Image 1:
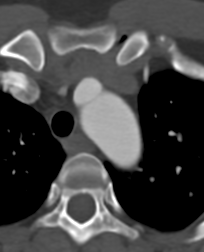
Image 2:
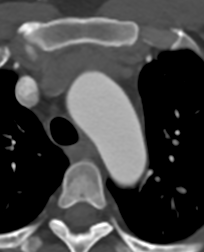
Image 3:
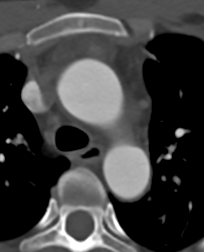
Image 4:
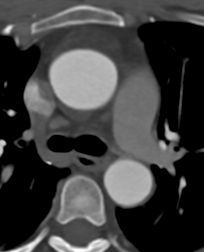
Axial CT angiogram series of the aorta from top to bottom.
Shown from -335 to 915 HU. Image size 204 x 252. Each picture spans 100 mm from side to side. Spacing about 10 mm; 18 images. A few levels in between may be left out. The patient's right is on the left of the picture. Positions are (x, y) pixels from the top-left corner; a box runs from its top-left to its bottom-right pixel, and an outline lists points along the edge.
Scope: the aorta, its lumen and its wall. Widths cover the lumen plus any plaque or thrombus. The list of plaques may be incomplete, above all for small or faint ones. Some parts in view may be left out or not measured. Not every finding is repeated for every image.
Image 3. Ascending aorta (58, 60)-(120, 122): normal, short axis about 29 mm (oblique cut). Descending thoracic aorta (105, 147)-(148, 196): unremarkable, short axis about 22 mm (oblique cut).
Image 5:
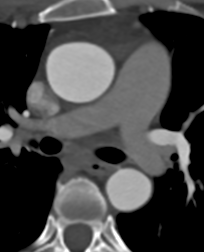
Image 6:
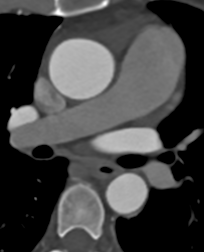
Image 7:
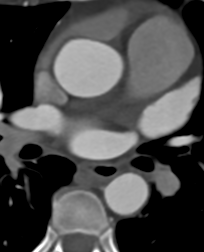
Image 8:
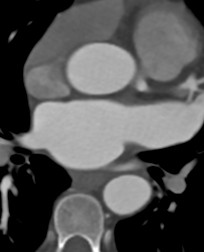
Image 5. Ascending aorta (47, 44)-(112, 100): not aneurysmal, dissected or narrowed, 33 x 28 mm. Descending thoracic aorta (108, 170)-(149, 208): unremarkable, measuring 21 by 19 mm.
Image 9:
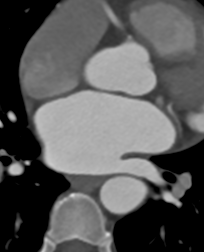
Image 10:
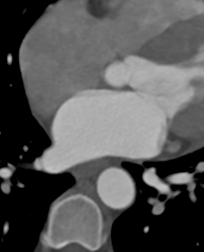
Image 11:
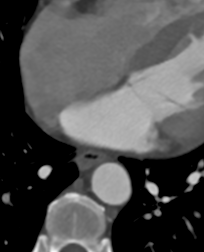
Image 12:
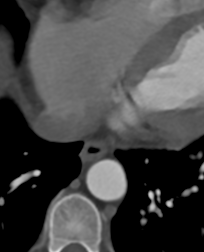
Image 12. Descending thoracic aorta (88, 162)-(124, 199): normal, about 19 mm across.
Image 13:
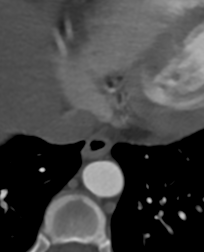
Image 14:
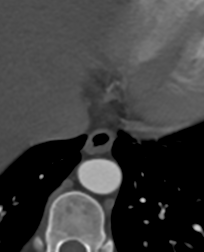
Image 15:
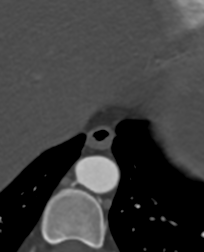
Image 15. Descending thoracic aorta (76, 157)-(116, 191): normal, 21 x 17 mm.
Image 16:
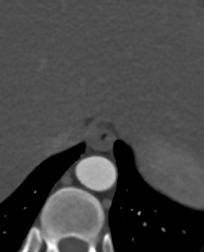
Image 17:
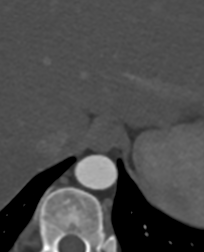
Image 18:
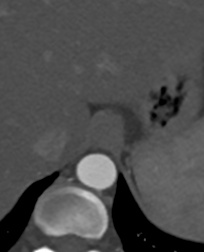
Image 17. Aorta (76, 156)-(115, 187): normal, 20 x 16 mm.
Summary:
No aneurysm, dissection or stenosis on these images.